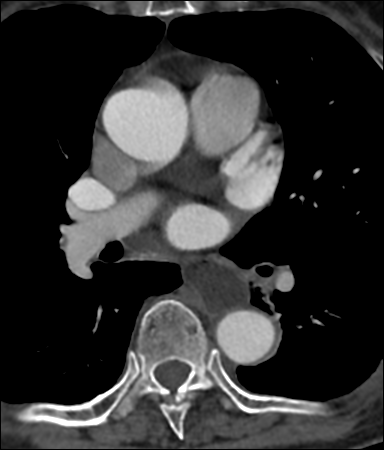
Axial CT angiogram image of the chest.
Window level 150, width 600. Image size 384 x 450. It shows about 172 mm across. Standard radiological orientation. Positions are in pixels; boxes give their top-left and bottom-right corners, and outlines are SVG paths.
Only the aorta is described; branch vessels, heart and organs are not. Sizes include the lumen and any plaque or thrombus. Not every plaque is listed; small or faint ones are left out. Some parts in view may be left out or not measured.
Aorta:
Proximal ascending aorta outline M126 90L173 92L180 97L186 112L185 135L177 151L167 161L137 158L123 150L110 136L104 122L105 107L114 95Z: borderline in width, below aneurysm size; no dissection or stenosis, 38 x 32 mm.
Descending aorta outline M236 312H251L269 317L275 323V345L263 359L239 362L219 344V324L228 315Z: not aneurysmal, dissected or narrowed, measuring 27 by 23 mm. Lumen: near 270 HU.
Impression:
Borderline calibre of the proximal ascending aorta.